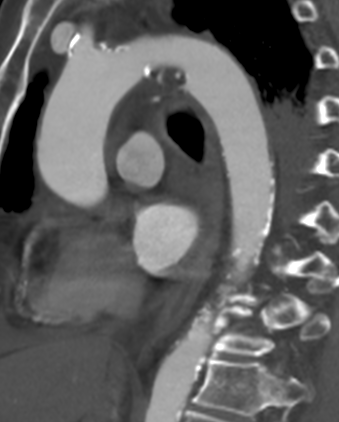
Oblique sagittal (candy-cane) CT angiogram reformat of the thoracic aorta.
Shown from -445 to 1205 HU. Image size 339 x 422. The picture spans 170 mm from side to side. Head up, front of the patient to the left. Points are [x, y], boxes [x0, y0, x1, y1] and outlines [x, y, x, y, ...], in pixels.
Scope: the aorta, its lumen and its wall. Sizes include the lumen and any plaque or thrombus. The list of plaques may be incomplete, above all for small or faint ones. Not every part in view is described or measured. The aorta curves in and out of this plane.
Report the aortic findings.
Aorta from the ascending part to the descending thoracic part outline [77, 31, 103, 44, 186, 36, 218, 46, 240, 69, 261, 116, 275, 179, 271, 225, 256, 265, 248, 263, 236, 274, 223, 146, 212, 116, 187, 90, 177, 65, 156, 65, 111, 109, 102, 148, 106, 188, 99, 200, 72, 203, 46, 183, 38, 142]: single lumen, without aneurysm or stenosis, up to about 32 mm wide on this picture. Wall calcification: [75, 39]; [103, 46]; [147, 71]; [265, 231].
Aorta from the descending thoracic part to the diaphragm outline [221, 284, 235, 286, 237, 290, 230, 294, 233, 300, 226, 304, 222, 327, 211, 336, 196, 382, 190, 384, 180, 421, 146, 421, 155, 379, 164, 363, 162, 359, 168, 351, 177, 348, 173, 341, 186, 337, 184, 330, 195, 319, 197, 311, 215, 297]: no aneurysm, dissection or stenosis, cut off-center by this plane. Contrast-filled lumen: outline [211, 319, 214, 322, 210, 331, 211, 335, 207, 337, 211, 339, 210, 343, 193, 366, 193, 382, 175, 414, 175, 420, 146, 421, 155, 379, 164, 361, 177, 348, 176, 344, 179, 341, 193, 334, 192, 331, 198, 328, 199, 322, 207, 324], near 620 HU. Wall calcification: [198, 367]; [219, 322].